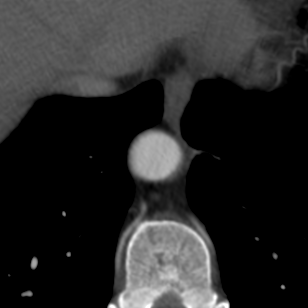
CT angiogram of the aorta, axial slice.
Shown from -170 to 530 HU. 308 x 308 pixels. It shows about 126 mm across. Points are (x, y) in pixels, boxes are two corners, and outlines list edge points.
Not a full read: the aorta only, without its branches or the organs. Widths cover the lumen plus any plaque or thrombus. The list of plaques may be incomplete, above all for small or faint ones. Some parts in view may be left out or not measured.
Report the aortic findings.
Aorta: (134, 134)-(179, 179)
- finding: single lumen, without aneurysm or stenosis
- size: about 19 mm across
- patent lumen: near 290 HU